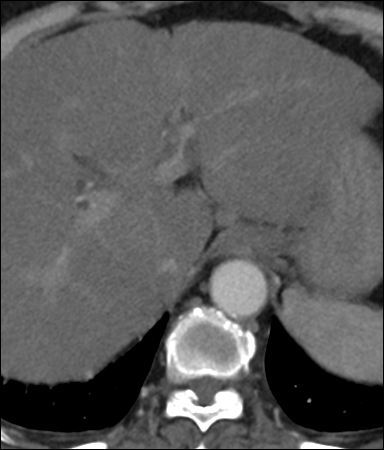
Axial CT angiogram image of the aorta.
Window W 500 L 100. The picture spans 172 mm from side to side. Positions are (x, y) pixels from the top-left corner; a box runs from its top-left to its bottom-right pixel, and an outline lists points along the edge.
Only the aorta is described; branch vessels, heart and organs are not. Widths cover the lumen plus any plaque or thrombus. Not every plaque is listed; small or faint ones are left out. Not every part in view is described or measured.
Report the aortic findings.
Aorta: (212, 261)-(264, 318)
- finding: single lumen, without aneurysm or stenosis
- size: diameter about 25 mm